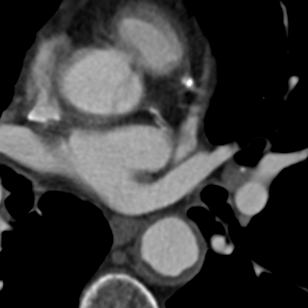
CT angiogram of the chest, axial slice.
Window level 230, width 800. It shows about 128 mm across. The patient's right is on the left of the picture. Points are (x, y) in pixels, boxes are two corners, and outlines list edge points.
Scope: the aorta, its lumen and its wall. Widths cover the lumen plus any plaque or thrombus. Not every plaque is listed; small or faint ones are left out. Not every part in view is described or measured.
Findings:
Proximal ascending aorta (63, 51)-(139, 114): not aneurysmal, dissected or narrowed, about 27 mm wide, cut at a slant.
Descending aorta (139, 218)-(202, 281): single lumen, without aneurysm or stenosis, diameter about 27 mm. Patent lumen: outline (166, 218) (181, 221) (194, 237) (197, 247) (196, 260) (176, 275) (162, 273) (142, 257) (145, 233) (158, 221), about 340 HU. Non-calcified wall material: outline (199, 242) (202, 243) (200, 265) (191, 276) (181, 281) (155, 279) (140, 264) (142, 258) (162, 274) (176, 276) (197, 260), along the posterior wall.
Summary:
No aneurysm, dissection or stenosis here. Atherosclerosis, with non-calcified plaque or thrombus.